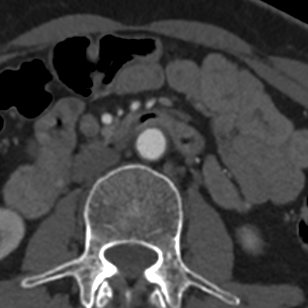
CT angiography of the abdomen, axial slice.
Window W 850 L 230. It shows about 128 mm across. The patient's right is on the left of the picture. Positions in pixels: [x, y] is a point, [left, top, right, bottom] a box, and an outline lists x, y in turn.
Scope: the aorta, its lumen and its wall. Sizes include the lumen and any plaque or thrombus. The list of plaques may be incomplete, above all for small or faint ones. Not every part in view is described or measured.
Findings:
Abdominal aorta [137, 129, 164, 158]: not aneurysmal, dissected or narrowed, about 12 mm across. Patent lumen: near 390 HU.
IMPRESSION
No aneurysm, dissection or stenosis here.